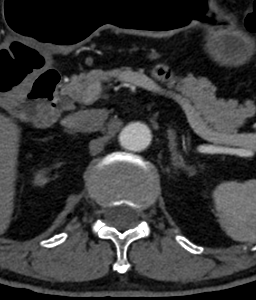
CT angiogram of the aorta, axial slice.
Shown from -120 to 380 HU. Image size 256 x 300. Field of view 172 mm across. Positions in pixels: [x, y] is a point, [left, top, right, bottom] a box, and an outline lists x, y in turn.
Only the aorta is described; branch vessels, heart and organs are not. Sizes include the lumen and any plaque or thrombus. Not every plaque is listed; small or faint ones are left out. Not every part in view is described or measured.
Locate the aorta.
[120, 123, 150, 149].
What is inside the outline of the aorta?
Contrast-filled lumen: near 220 HU.
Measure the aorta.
21 x 18 mm.
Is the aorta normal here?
Not aneurysmal, dissected or narrowed.